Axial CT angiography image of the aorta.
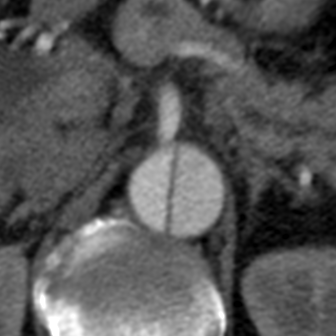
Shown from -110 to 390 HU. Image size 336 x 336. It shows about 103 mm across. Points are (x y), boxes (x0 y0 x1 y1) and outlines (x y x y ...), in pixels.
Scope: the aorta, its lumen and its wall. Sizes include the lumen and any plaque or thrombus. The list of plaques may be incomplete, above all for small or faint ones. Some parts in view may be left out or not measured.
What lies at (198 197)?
False lumen of the aorta.
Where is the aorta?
(130 151 223 233).
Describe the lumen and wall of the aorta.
True lumen: outline (159 151 170 151 171 158 162 228 155 229 134 208 130 187 132 176), on the right side. False lumen: (198 197), on the left side, near 200 HU.
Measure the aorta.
Measuring 29 by 25 mm.
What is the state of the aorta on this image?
Dissection.